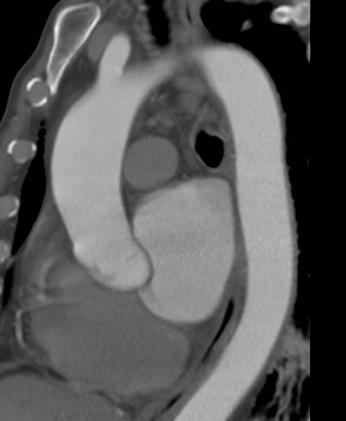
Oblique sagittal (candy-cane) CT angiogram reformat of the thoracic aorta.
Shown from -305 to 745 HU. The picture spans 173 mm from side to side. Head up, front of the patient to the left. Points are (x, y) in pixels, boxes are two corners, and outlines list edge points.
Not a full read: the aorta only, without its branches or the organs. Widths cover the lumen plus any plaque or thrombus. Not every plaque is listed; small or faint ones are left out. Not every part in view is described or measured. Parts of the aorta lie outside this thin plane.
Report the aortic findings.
Ascending aorta: outline (126, 56) (128, 57) (122, 67) (123, 71) (141, 71) (166, 60) (170, 64) (168, 72) (148, 90) (135, 109) (123, 147) (119, 172) (119, 197) (131, 240) (138, 248) (74, 248) (54, 197) (51, 175) (54, 144) (67, 112) (96, 85) (100, 74)
- finding: no aneurysm, dissection or stenosis
- size: up to about 34 mm wide on this picture
Aorta from the arch to the diaphragm: outline (220, 46) (236, 49) (252, 58) (269, 82) (276, 102) (290, 211) (291, 289) (282, 325) (269, 354) (229, 415) (224, 420) (174, 420) (222, 357) (239, 326) (247, 298) (248, 263) (237, 199) (234, 138) (226, 107) (210, 85) (199, 60) (202, 49)
- finding: not aneurysmal, dissected or narrowed
- size: up to about 25 mm wide on this picture